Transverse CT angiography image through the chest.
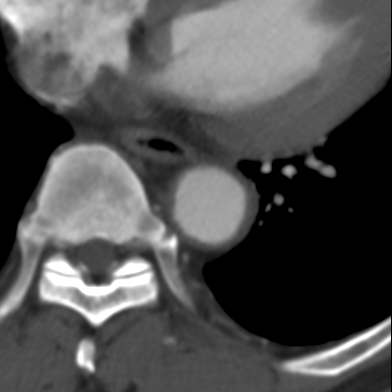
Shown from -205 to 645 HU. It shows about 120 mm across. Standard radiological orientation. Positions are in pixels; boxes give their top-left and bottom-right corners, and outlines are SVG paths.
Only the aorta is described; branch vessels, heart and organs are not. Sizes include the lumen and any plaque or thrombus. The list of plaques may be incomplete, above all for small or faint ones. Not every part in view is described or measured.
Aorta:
Descending thoracic aorta x1=175 y1=171 x2=242 y2=241: no aneurysm, dissection or stenosis, about 21 mm across.
Summary:
No aneurysm, dissection or stenosis here.